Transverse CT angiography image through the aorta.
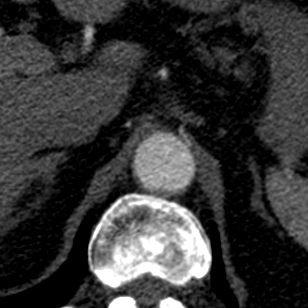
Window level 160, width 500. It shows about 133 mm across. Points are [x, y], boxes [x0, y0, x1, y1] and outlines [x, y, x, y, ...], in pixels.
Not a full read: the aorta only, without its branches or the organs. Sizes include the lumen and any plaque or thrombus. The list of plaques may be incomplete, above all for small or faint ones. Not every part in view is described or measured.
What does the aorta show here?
Aorta: [135, 133, 193, 191]
- finding: no aneurysm, dissection or stenosis
- size: 26 x 25 mm
- contrast-filled lumen: near 220 HU